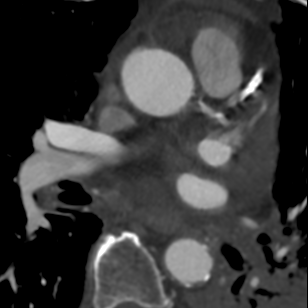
Transverse CT angiogram image through the chest.
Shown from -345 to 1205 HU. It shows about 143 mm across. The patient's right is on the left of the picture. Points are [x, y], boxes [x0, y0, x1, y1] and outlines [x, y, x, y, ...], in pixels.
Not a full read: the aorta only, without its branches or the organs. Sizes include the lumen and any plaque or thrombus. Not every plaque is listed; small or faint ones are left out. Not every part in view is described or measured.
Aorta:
Proximal ascending aorta outline [152, 48, 163, 49, 174, 55, 191, 74, 196, 86, 196, 100, 190, 106, 182, 106, 177, 112, 166, 115, 153, 115, 142, 111, 128, 98, 123, 85, 124, 61, 138, 49]: no aneurysm, dissection or stenosis, short axis about 29 mm (oblique cut).
Descending thoracic aorta outline [181, 239, 195, 240, 209, 247, 211, 267, 210, 277, 207, 280, 197, 280, 191, 286, 185, 286, 178, 278, 173, 277, 166, 265, 165, 255, 169, 246]: not aneurysmal, dissected or narrowed, measuring 23 by 21 mm. Wall calcification: [206, 277], on the left posterior side.
Impression:
No aneurysm, dissection or stenosis here. Atherosclerosis, with aortic wall calcification.